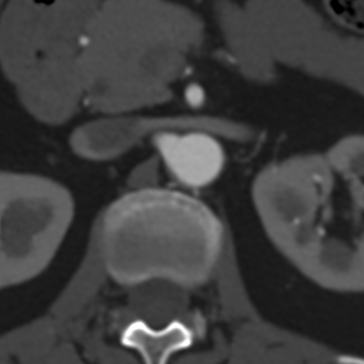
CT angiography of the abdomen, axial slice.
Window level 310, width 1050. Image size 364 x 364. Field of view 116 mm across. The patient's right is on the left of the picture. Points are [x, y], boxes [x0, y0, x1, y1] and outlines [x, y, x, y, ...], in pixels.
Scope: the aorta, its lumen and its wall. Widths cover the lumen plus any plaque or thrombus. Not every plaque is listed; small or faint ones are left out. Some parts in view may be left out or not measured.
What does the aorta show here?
Abdominal aorta [165, 133, 223, 187]: not aneurysmal, dissected or narrowed, measuring 19 by 17 mm.